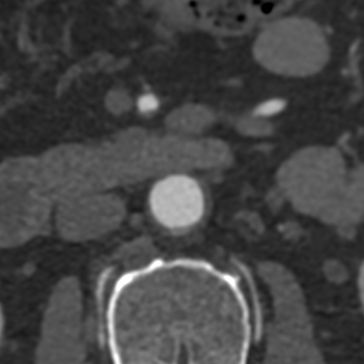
Transverse CT angiogram image through the abdomen.
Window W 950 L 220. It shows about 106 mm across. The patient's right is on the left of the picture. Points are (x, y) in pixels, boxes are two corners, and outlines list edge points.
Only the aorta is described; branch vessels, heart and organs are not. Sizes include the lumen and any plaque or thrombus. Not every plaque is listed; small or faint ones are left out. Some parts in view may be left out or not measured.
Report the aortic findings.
[{"segment": "abdominal aorta", "location": "outline (178, 172) (198, 174) (213, 193) (211, 214) (191, 229) (169, 229) (150, 210) (152, 186)", "finding": "single lumen, without aneurysm or stenosis", "size": "diameter about 18 mm", "contrast-filled lumen": "about 410 HU", "non-calcified plaque or thrombus": "outline (200, 178) (213, 193) (209, 216) (204, 213) (205, 200) (197, 181), along the left wall"}]